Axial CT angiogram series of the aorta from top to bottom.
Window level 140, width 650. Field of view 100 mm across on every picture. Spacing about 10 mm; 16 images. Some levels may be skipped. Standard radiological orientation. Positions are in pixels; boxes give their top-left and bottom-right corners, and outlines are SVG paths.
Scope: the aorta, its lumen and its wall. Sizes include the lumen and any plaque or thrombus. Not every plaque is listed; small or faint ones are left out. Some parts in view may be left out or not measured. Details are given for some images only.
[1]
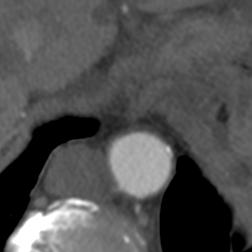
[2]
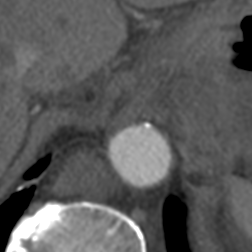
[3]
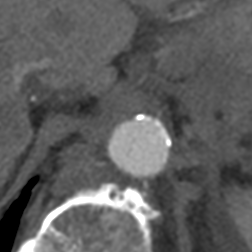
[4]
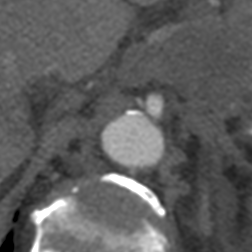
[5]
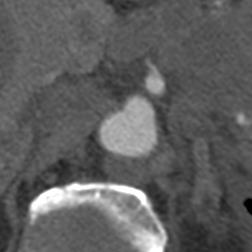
Image 4. Aorta outline M123 116H142L159 133L160 155L154 162L125 164L115 159L104 147V131Z: not aneurysmal, dissected or narrowed, measuring 23 by 19 mm.
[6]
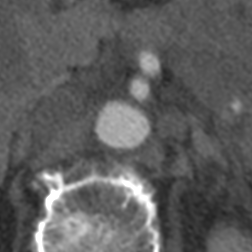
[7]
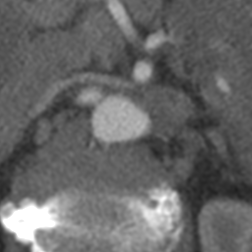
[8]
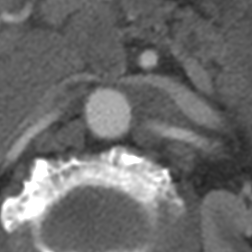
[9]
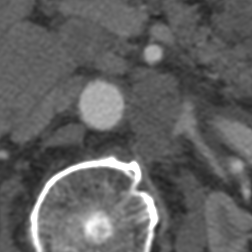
Image 7. Abdominal aorta outline M109 99L127 101L145 116L144 126L137 135L126 139H103L94 133V114Z: not aneurysmal, dissected or narrowed, short axis about 16 mm (oblique cut).
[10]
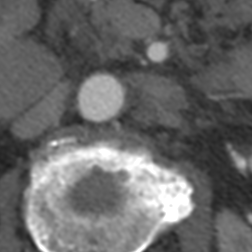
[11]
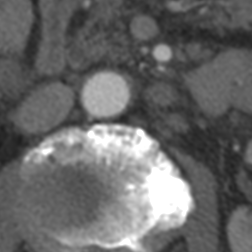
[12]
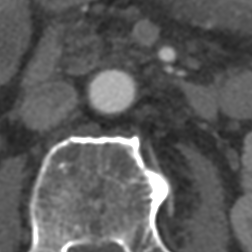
Image 11. Abdominal aorta outline M99 74L118 75L127 89V99L123 106L109 115H96L84 103L85 86Z: single lumen, without aneurysm or stenosis, measuring 18 by 17 mm.
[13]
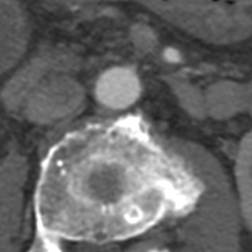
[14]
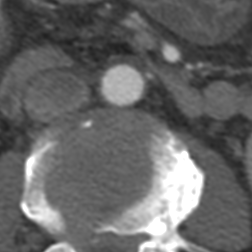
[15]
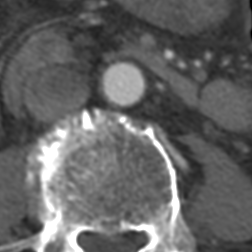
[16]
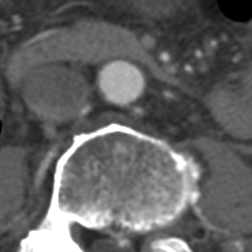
Image 16. Abdominal aorta outline M114 62L135 67L142 77V88L131 100L112 101L101 88V72Z: not aneurysmal, dissected or narrowed, measuring 17 by 16 mm.
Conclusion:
No aneurysm, dissection or stenosis on these images. Atherosclerosis, with calcified plaque.